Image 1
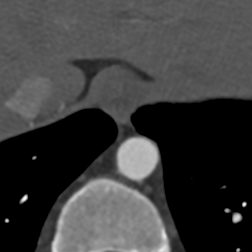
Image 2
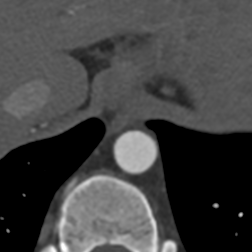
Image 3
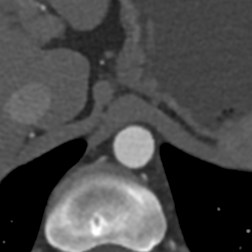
Consecutive axial CT angiogram images running from head to feet.
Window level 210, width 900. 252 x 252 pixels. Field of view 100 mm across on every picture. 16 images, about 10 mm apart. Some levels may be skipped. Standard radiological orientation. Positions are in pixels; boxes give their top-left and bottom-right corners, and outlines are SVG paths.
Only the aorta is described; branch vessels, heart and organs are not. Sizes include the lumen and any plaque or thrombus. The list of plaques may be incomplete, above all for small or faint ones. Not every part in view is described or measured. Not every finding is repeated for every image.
Image 3. Aorta x1=114 y1=128 x2=152 y2=167: normal, measuring 16 by 16 mm.
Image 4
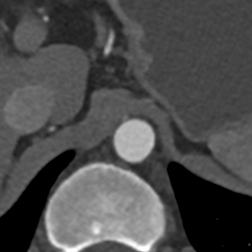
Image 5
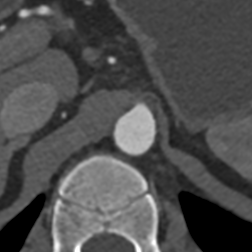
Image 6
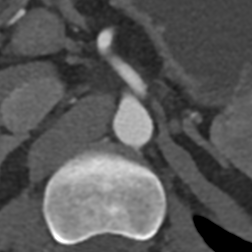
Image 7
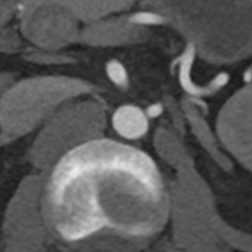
Image 6. Aorta x1=114 y1=101 x2=150 y2=145: unremarkable, about 14 mm wide, cut at a slant.
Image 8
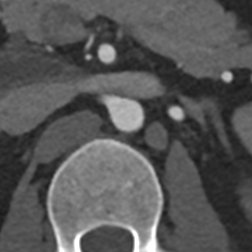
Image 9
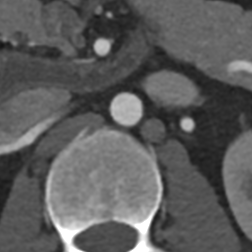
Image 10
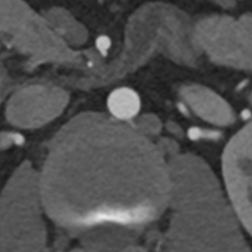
Image 9. Abdominal aorta x1=111 y1=94 x2=140 y2=123: normal, diameter about 12 mm.
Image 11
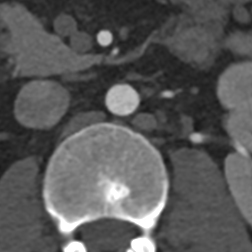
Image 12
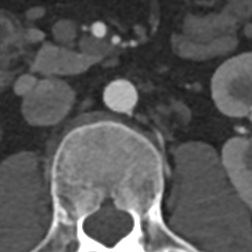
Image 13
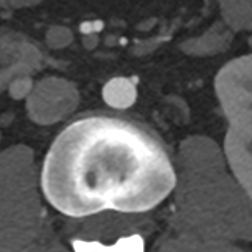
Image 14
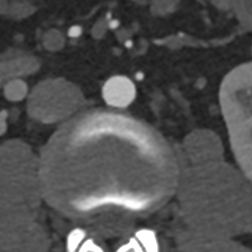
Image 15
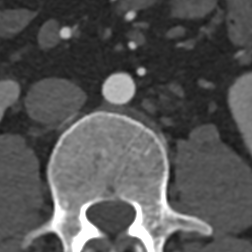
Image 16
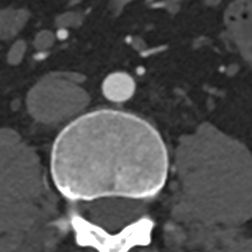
Image 14. Abdominal aorta x1=104 y1=77 x2=133 y2=106: unremarkable, about 12 mm across.
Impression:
Normal aorta on these images.